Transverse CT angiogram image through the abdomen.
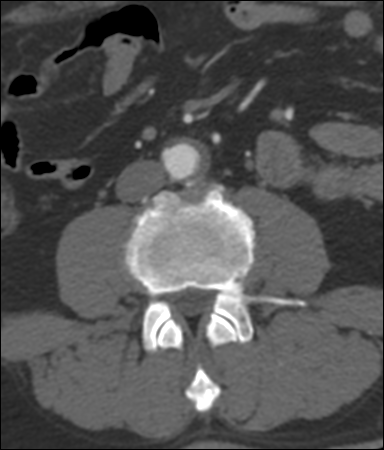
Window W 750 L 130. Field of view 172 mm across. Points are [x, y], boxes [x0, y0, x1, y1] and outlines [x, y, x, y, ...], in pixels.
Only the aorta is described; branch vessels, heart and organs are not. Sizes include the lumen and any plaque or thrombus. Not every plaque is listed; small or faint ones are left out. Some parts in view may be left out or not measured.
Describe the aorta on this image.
Abdominal aorta outline [177, 138, 192, 138, 206, 152, 206, 167, 194, 179, 179, 179, 164, 166, 164, 151]: single lumen, without aneurysm or stenosis, diameter about 19 mm. Lumen: outline [183, 143, 192, 144, 200, 156, 197, 173, 189, 179, 173, 176, 164, 166, 164, 151]. Non-calcified wall material: outline [189, 138, 196, 140, 206, 152, 206, 167, 203, 171, 200, 171, 201, 156], on the left side, near 40 HU.